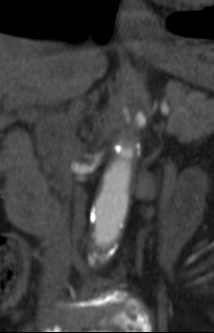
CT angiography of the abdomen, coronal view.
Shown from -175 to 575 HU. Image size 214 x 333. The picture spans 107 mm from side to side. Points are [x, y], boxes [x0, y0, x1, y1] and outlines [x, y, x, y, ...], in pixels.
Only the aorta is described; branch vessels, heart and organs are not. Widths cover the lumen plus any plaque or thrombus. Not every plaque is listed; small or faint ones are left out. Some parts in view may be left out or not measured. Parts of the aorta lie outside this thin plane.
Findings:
Abdominal aorta [88, 161, 134, 265]: single lumen, without aneurysm or stenosis, up to about 18 mm wide on this picture. Patent lumen: outline [116, 161, 127, 161, 129, 164, 126, 212, 118, 234, 104, 245, 98, 245, 93, 235, 97, 228, 95, 223, 99, 204, 97, 199, 105, 182, 104, 176]. Non-calcified plaque or thrombus: [99, 250]; [101, 261]. Calcified plaque: [92, 217]; [111, 252].
Summary:
No aneurysm, dissection or stenosis here. Atherosclerosis, with calcified and non-calcified wall material.